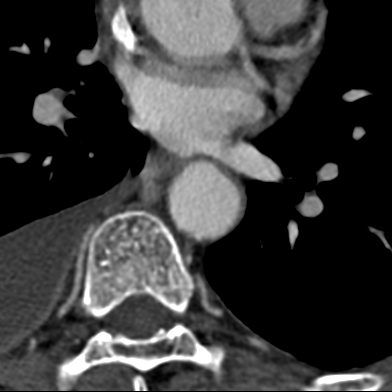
CT angiography of the chest, axial slice.
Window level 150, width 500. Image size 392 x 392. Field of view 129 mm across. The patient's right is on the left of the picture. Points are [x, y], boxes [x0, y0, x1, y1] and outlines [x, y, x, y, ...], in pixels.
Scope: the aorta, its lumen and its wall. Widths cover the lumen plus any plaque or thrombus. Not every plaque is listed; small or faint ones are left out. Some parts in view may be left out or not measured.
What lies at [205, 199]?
Contrast-filled lumen of the descending thoracic aorta.
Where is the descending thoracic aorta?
[168, 160, 244, 240].
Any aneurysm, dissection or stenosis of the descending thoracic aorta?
Single lumen, without aneurysm or stenosis.
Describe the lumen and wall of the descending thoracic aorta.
Contrast-filled lumen: about 240 HU.
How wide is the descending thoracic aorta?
Measuring 26 by 25 mm.